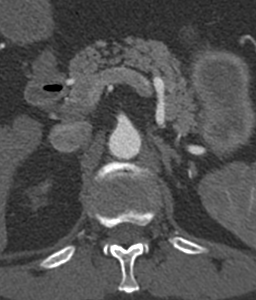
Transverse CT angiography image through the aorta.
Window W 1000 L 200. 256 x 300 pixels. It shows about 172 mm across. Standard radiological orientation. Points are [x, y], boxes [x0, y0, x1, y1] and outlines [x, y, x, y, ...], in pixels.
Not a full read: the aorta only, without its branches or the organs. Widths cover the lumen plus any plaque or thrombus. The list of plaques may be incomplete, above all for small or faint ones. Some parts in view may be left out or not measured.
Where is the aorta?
Outline [120, 122, 128, 122, 136, 131, 139, 138, 138, 151, 129, 157, 120, 157, 110, 148, 110, 138].
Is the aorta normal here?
Not aneurysmal, dissected or narrowed.
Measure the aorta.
24 x 20 mm.
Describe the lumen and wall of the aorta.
Contrast-filled lumen: about 410 HU.